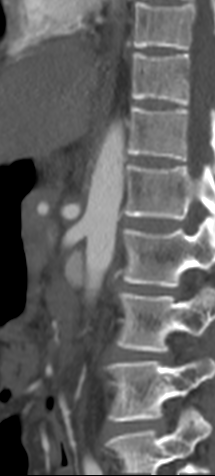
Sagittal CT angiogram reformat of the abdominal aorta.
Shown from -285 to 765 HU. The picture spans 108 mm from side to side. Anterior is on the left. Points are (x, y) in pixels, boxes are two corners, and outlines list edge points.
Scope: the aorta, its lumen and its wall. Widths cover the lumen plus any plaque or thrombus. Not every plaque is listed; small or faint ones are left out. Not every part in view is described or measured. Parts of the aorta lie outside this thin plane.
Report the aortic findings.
Abdominal aorta outline (116, 123) (120, 123) (123, 142) (121, 150) (123, 182) (119, 213) (115, 222) (114, 248) (99, 286) (96, 289) (89, 289) (86, 264) (87, 239) (80, 238) (74, 243) (72, 227) (85, 213) (92, 174) (99, 153) (110, 128): unremarkable, up to about 17 mm wide on this picture.